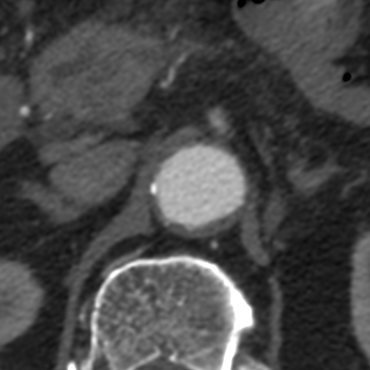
Axial CT angiography image of the abdomen.
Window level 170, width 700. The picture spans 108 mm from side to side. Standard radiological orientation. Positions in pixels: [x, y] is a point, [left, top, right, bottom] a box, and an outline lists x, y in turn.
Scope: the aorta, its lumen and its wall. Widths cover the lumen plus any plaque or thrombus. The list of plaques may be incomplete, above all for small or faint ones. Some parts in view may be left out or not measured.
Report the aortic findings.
Abdominal aorta outline [192, 147, 225, 153, 242, 175, 242, 202, 218, 231, 205, 235, 186, 233, 168, 224, 151, 191, 151, 179, 162, 166, 179, 151]: mildly dilated, diameter about 26 mm. Patent lumen: near 300 HU. Non-calcified plaque or thrombus: [212, 226], on the left posterior side. Wall calcification: [153, 188], on the right side.